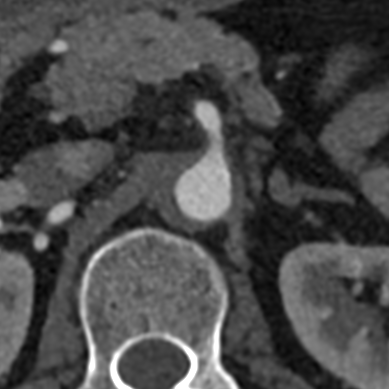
Axial CT angiogram image of the aorta.
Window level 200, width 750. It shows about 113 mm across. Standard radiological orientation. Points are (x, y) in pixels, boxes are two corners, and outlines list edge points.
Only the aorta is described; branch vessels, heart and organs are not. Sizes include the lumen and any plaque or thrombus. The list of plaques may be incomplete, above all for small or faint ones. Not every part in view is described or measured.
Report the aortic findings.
Aorta (155, 151)-(230, 228): no aneurysm, dissection or stenosis, about 22 mm across. Contrast-filled lumen: outline (201, 161) (223, 165) (230, 175) (230, 202) (211, 219) (190, 217) (180, 207) (176, 193) (180, 177), along the left wall, near 340 HU. Non-calcified wall material: (168, 181), on the right side.